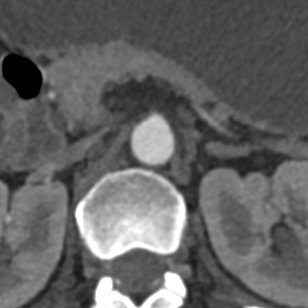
CT angiography of the abdomen, axial slice.
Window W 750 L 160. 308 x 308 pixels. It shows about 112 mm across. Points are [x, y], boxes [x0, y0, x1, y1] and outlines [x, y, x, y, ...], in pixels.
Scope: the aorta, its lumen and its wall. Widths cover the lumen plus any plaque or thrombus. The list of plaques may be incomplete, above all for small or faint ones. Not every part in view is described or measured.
Findings:
Abdominal aorta outline [151, 115, 159, 115, 172, 134, 172, 153, 157, 164, 140, 160, 133, 151, 134, 129]: unremarkable, measuring 18 by 14 mm. Patent lumen: near 350 HU.
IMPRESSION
Normal aorta here.